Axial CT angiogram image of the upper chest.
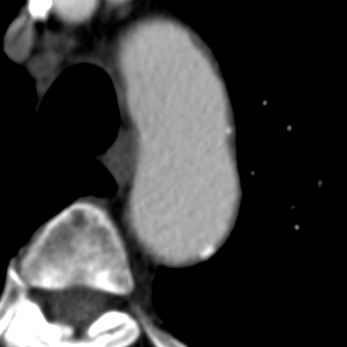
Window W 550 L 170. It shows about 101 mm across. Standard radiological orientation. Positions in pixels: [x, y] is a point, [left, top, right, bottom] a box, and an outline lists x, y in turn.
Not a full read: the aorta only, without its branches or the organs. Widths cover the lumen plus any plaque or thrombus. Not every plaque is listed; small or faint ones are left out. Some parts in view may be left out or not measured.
Findings:
Aortic arch [121, 24, 235, 260]: no aneurysm, dissection or stenosis, cut lengthwise, about 29 mm wide. Wall calcification: [207, 251].
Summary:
No aneurysm, dissection or stenosis here. Aortic wall calcification.